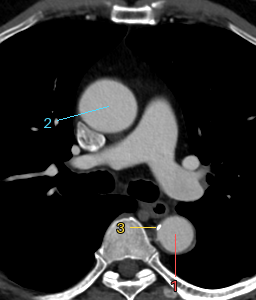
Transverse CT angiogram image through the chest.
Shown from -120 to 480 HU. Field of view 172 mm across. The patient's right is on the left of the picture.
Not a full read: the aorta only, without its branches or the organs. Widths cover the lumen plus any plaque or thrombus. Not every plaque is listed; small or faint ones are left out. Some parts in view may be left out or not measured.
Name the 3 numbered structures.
1. Contrast-filled lumen of the descending thoracic aorta.
2. Contrast-filled lumen of the ascending aorta.
3. Wall calcification in the descending thoracic aorta.
Borderline calibre of the ascending aorta. Atherosclerosis, with calcified plaque.